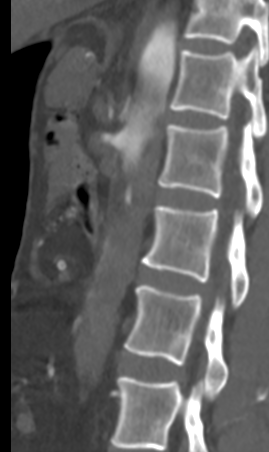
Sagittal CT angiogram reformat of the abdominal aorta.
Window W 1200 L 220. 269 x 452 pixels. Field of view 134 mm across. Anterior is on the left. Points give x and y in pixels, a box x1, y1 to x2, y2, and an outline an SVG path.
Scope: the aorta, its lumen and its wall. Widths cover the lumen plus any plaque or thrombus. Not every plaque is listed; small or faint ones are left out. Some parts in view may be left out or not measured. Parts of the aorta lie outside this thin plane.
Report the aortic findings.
Aorta from the diaphragm to the abdominal part outline M161 22H174V69L149 208L110 324L109 351L98 375L84 377L77 324L104 247L110 176L123 129L119 114L134 83L125 62L138 59L131 55L142 53Z: dissection, with two lumens, greatest width here about 21 mm. True lumen: outline M145 104L151 106L148 113L153 112L154 115L149 122L148 135L141 144L136 159L132 161L125 156L123 149L116 148V142L119 132L128 124L131 112L133 110L135 112L138 108L142 110Z; outline M162 24H172L174 28V69L166 90L159 87L156 80L150 75L149 77L144 75L141 64L133 71H129L126 66L127 62L140 63L142 52L151 35Z. False lumen: (x=123, y=121); (x=128, y=203).